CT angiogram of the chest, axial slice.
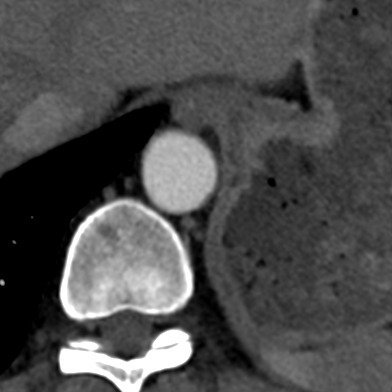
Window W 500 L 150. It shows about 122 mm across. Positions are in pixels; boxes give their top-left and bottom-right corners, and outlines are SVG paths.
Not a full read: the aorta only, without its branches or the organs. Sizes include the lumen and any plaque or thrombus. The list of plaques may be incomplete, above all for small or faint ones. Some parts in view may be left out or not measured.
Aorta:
Descending thoracic aorta x1=145 y1=135 x2=213 y2=210: no aneurysm, dissection or stenosis, about 23 mm across.
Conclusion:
No aneurysm, dissection or stenosis here.